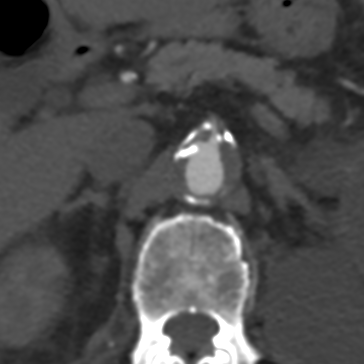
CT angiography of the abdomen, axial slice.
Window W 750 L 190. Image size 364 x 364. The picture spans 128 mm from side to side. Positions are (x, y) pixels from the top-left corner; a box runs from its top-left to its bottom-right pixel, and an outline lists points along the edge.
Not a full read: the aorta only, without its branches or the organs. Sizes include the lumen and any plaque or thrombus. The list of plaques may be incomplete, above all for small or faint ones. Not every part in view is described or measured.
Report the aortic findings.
Abdominal aorta: outline (208, 117) (218, 117) (232, 135) (237, 151) (237, 175) (222, 198) (206, 204) (191, 204) (179, 198) (173, 190) (172, 153) (185, 136)
- finding: narrowed lumen (stenosis)
- size: measuring 31 by 23 mm
- lumen: (204, 172), 35% of the cross-section
- non-calcified wall material: (179, 177), on the right posterior side; (219, 124), on the anterior side; (229, 163), along the left wall
- wall calcification: (192, 149), on the right anterior side; (228, 136), on the left anterior side